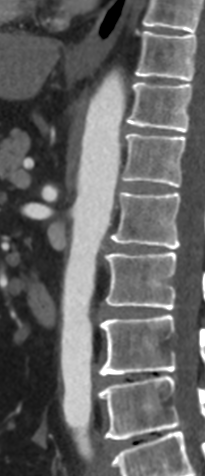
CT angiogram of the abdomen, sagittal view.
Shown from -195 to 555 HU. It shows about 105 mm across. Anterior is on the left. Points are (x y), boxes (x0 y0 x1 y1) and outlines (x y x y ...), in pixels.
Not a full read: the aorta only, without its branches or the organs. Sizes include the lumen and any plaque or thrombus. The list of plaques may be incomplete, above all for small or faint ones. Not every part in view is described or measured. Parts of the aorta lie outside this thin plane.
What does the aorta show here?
Aorta from the diaphragm to the abdominal part outline (111 74 121 83 123 110 110 224 94 259 89 298 93 306 89 420 66 420 64 399 56 390 57 373 62 372 60 323 73 239 72 208 89 105): not aneurysmal, dissected or narrowed, greatest width here about 20 mm. Non-calcified wall material: (60 390).